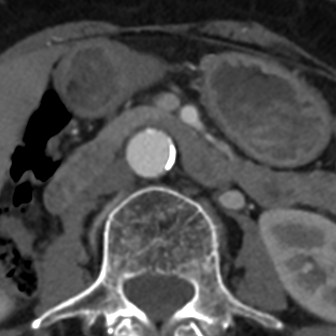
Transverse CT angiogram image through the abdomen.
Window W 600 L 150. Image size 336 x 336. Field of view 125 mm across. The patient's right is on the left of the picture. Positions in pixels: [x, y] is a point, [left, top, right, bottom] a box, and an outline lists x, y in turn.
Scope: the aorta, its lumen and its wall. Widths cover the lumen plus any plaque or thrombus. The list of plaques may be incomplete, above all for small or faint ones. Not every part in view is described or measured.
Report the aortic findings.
Abdominal aorta outline [147, 131, 161, 131, 174, 148, 172, 164, 154, 175, 139, 173, 128, 159, 132, 140]: single lumen, without aneurysm or stenosis, about 17 mm across. Wall calcification: [171, 161], on the left side.